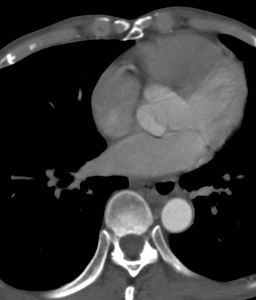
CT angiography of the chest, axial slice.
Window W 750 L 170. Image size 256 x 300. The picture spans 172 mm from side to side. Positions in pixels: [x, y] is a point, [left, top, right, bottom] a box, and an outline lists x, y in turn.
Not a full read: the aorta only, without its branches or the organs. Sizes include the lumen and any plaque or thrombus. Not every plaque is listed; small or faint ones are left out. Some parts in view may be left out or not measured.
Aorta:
Descending aorta outline [173, 199, 185, 201, 191, 211, 191, 217, 188, 224, 180, 230, 170, 230, 162, 221, 163, 209, 166, 204]: not aneurysmal, dissected or narrowed, measuring 22 by 20 mm.
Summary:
No aneurysm, dissection or stenosis here.